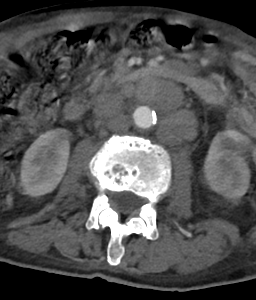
CT angiography of the abdomen, axial slice.
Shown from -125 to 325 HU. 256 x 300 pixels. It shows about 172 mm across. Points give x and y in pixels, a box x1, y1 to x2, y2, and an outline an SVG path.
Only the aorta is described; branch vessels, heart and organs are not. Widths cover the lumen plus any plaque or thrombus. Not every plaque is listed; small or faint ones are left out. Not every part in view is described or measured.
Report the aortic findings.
[{"segment": "abdominal aorta", "location": "x1=131 y1=105 x2=152 y2=129", "finding": "not aneurysmal, dissected or narrowed", "size": "measuring 18 by 15 mm", "contrast-filled lumen": "outline M139 106H147L151 110L152 124L147 128L139 127L135 123L133 114Z"}]